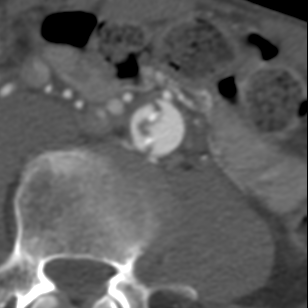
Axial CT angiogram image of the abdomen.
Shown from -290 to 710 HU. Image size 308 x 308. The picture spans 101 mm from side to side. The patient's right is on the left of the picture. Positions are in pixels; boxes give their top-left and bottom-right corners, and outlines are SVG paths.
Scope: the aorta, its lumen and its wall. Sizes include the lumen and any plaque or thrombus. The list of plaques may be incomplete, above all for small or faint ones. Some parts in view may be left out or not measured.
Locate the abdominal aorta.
x1=131 y1=99 x2=185 y2=157.
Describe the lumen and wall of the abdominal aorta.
True lumen: outline M143 105H152L154 111L145 112L144 120L138 123L142 150L137 151L131 136V117Z, along the right wall, near 390 HU. False lumen: outline M158 99H168L177 108L185 132L172 151L152 157L151 142L146 137L149 132L147 117L161 110Z, along the left wall, about 430 HU. Wall calcification: (x=148, y=140), along the right posterior wall.
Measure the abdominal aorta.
Diameter about 19 mm.
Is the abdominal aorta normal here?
Dissected, with a true and a false lumen.